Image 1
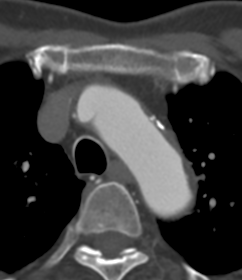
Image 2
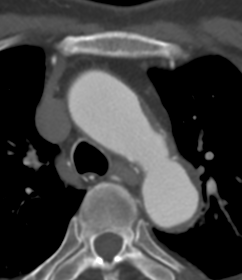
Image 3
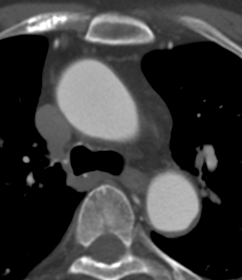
Consecutive axial CT angiography images running from head to feet.
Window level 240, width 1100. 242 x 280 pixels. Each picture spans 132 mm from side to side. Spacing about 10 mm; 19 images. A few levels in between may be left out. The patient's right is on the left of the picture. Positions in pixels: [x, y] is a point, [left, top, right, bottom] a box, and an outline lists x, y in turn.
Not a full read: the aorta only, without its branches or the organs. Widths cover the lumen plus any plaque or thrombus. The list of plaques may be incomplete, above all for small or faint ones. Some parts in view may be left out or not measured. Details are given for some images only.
Image 2. Aortic arch outline [91, 72, 103, 73, 115, 79, 136, 98, 149, 128, 162, 140, 168, 156, 184, 171, 196, 192, 195, 209, 184, 220, 171, 225, 157, 222, 146, 206, 144, 183, 147, 173, 141, 162, 105, 145, 75, 121, 70, 110, 69, 95, 75, 83]: no aneurysm, dissection or stenosis, seen along its length, about 32 mm in width.
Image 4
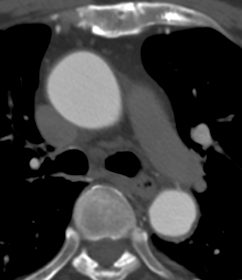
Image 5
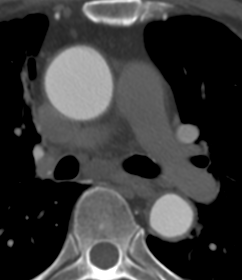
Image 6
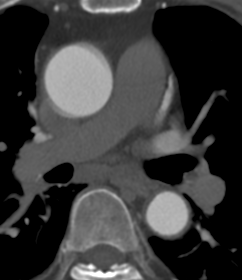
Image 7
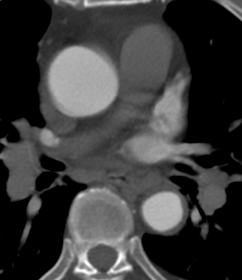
Image 5. Ascending aorta outline [71, 48, 89, 48, 98, 53, 109, 69, 111, 78, 111, 92, 105, 108, 100, 113, 86, 119, 76, 119, 62, 113, 53, 105, 46, 90, 46, 75, 49, 66, 61, 53]: borderline calibre; not dissected or narrowed, diameter about 38 mm. Descending aorta outline [168, 195, 181, 199, 190, 210, 190, 222, 182, 233, 164, 234, 152, 225, 153, 207, 162, 197]: not aneurysmal, dissected or narrowed, about 22 mm across.
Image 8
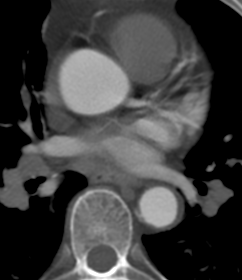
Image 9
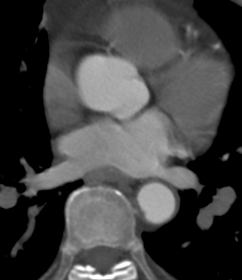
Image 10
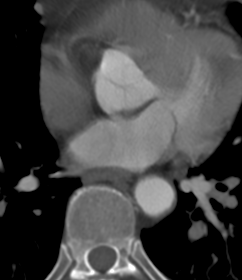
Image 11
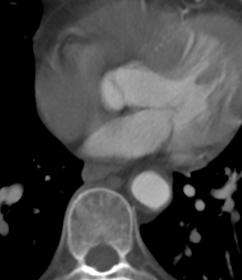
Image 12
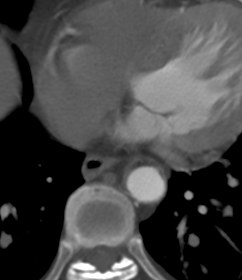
Image 11. Descending aorta outline [147, 171, 158, 175, 169, 187, 168, 199, 156, 209, 140, 202, 132, 193, 133, 180]: no aneurysm, dissection or stenosis, 22 x 18 mm.
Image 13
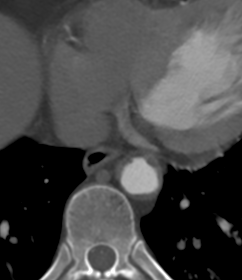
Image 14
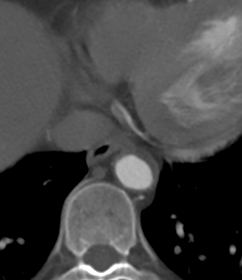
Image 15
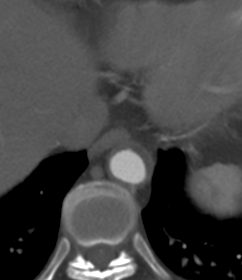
Image 13. Descending aorta outline [134, 158, 142, 158, 156, 172, 157, 187, 154, 190, 148, 193, 130, 193, 122, 185, 123, 168, 130, 164]: single lumen, without aneurysm or stenosis, 21 x 19 mm.
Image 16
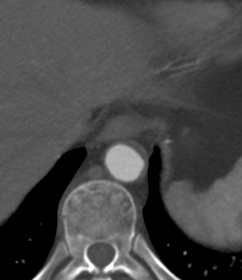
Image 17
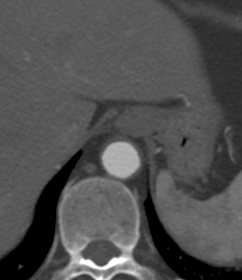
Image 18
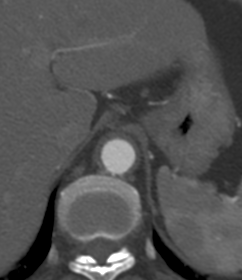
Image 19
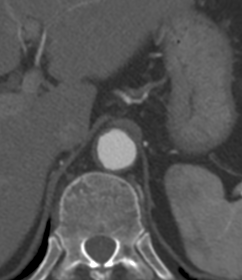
Image 16. Descending aorta outline [116, 144, 130, 147, 143, 160, 142, 169, 135, 179, 117, 179, 107, 168, 106, 154]: not aneurysmal, dissected or narrowed, measuring 22 by 18 mm.
Summary:
Borderline calibre of the ascending aorta, seen from images 3 to 8. No dissection or stenosis on these images.